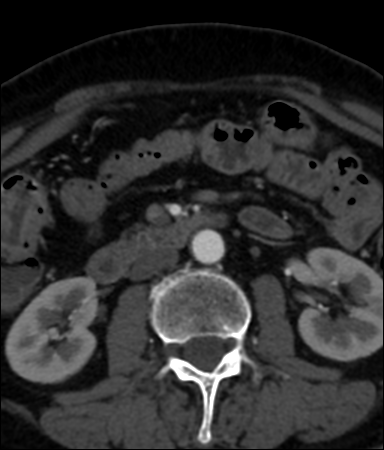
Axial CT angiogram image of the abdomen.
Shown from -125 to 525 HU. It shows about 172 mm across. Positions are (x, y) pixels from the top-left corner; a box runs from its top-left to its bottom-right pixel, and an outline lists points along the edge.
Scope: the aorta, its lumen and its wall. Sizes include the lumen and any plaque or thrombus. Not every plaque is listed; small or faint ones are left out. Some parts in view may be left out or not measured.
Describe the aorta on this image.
Abdominal aorta (194, 231)-(222, 261): no aneurysm, dissection or stenosis, about 14 mm across. Contrast-filled lumen: about 320 HU.